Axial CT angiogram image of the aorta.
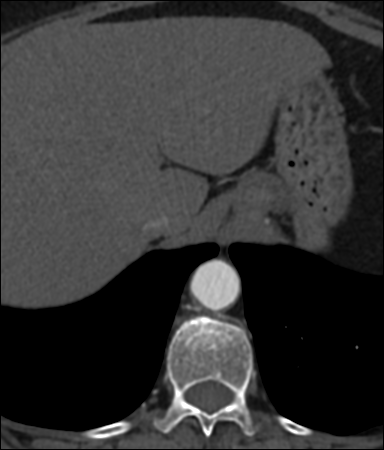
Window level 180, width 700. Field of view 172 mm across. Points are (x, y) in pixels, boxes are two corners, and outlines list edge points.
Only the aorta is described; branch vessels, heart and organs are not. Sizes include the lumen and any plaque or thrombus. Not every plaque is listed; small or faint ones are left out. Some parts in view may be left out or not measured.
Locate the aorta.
Outline (212, 261) (221, 261) (229, 266) (237, 277) (236, 296) (221, 308) (204, 305) (192, 291) (195, 273) (201, 266).
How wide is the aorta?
About 21 mm across.
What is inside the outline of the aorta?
Patent lumen: about 340 HU.
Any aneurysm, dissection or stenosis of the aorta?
Single lumen, without aneurysm or stenosis.